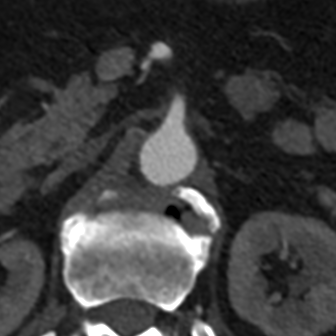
Transverse CT angiography image through the abdomen.
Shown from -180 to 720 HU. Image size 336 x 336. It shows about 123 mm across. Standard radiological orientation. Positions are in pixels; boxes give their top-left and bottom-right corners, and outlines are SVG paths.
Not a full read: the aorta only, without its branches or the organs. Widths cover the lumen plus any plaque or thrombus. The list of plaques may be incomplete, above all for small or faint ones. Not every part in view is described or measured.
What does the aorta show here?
[{"segment": "abdominal aorta", "location": "x1=141 y1=122 x2=195 y2=185", "finding": "no aneurysm, dissection or stenosis", "size": "24 x 20 mm"}]